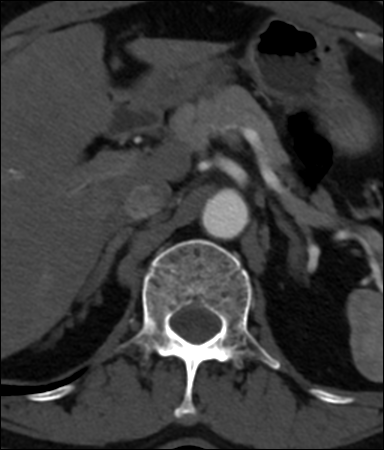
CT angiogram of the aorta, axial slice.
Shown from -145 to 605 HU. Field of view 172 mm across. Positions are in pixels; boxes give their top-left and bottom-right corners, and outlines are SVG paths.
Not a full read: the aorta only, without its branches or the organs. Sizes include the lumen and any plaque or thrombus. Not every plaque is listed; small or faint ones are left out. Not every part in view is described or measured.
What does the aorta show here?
Aorta outline M217 194L239 198L245 204L246 223L233 236H216L204 225L206 204Z: no aneurysm, dissection or stenosis, 20 x 19 mm.